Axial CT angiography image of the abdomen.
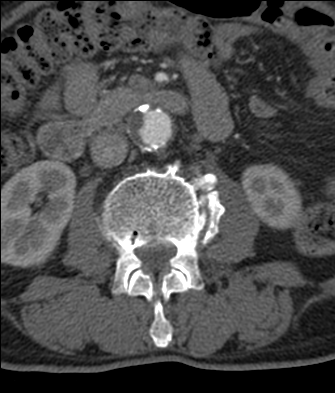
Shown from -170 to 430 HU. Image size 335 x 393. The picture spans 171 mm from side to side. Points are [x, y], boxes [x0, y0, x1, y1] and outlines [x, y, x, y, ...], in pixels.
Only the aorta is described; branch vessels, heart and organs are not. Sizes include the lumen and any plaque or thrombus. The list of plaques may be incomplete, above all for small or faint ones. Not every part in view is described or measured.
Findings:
Abdominal aorta outline [143, 103, 150, 103, 163, 110, 172, 123, 172, 134, 169, 141, 156, 151, 147, 151, 139, 147, 128, 133, 128, 126, 135, 109]: thickened wall, lumen only mildly narrowed, diameter about 23 mm. Contrast-filled lumen: outline [146, 110, 162, 112, 168, 117, 171, 133, 164, 143, 149, 144, 143, 141, 140, 133, 144, 130, 143, 118], on the left side, 50% of the cross-section, near 240 HU. Non-calcified plaque or thrombus: [137, 123], along the right wall, near 30 HU. Calcified plaque: [143, 107], on the anterior side; [155, 146], on the posterior side; [158, 110], along the left anterior wall.
IMPRESSION
Wall thickening (plaque or thrombus) of the abdominal aorta. Aortic wall calcification.